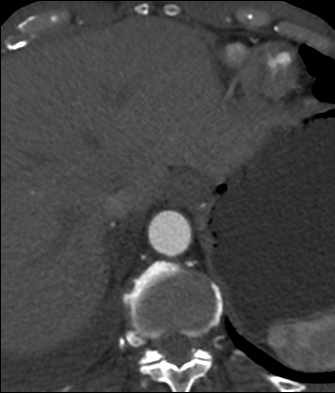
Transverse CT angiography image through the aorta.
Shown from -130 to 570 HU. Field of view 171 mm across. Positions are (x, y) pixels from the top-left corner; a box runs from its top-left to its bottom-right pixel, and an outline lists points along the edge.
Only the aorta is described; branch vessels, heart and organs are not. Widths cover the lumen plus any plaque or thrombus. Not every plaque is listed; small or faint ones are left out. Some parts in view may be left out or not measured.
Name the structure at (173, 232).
Contrast-filled lumen of the aorta.
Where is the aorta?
(149, 212)-(189, 254).
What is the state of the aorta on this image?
No aneurysm, dissection or stenosis.
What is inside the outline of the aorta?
Contrast-filled lumen: near 340 HU.
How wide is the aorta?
About 21 mm across.